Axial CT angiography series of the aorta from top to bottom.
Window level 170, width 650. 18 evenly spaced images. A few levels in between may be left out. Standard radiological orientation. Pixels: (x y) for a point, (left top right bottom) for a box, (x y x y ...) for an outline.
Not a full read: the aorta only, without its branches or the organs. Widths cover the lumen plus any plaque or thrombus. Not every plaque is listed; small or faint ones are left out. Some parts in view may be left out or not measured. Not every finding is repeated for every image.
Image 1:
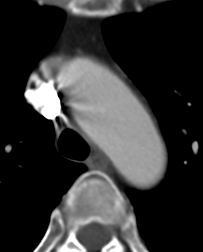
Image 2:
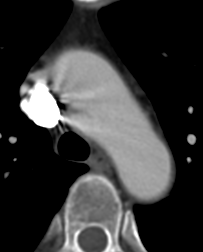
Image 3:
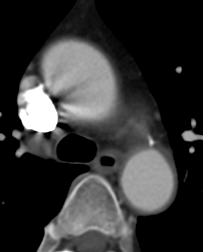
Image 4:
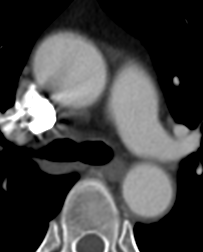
Image 3. Ascending aorta (43 41 115 120): no aneurysm, dissection or stenosis. Descending aorta (121 147 173 212): not aneurysmal, dissected or narrowed.
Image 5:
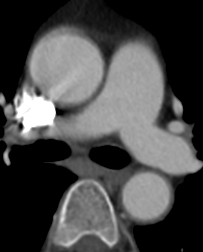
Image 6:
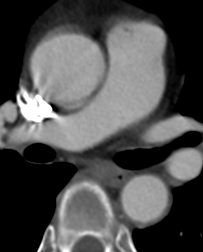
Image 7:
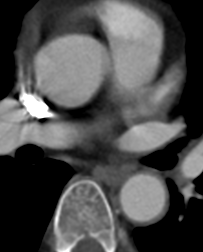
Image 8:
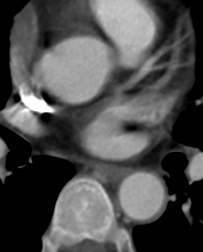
Image 8. Proximal ascending aorta (36 36 115 104): no dissection or stenosis seen. Descending aorta (118 171 164 219): not aneurysmal, dissected or narrowed.
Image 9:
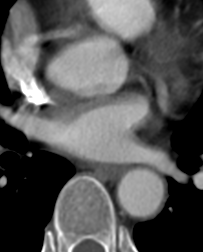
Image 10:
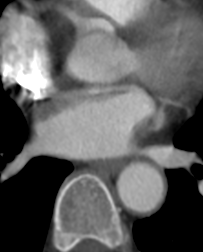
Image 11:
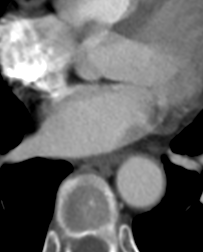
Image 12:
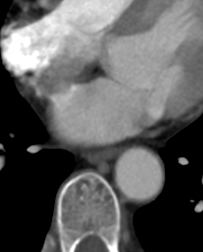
Image 12. Descending aorta (116 147 162 199): not aneurysmal, dissected or narrowed.
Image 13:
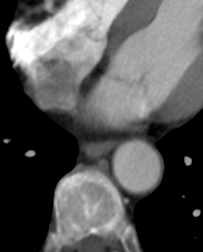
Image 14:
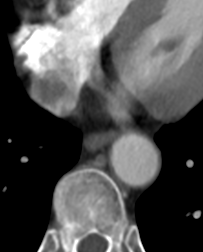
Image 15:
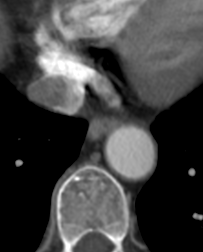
Image 14. Descending aorta (110 132 157 184): no aneurysm, dissection or stenosis.
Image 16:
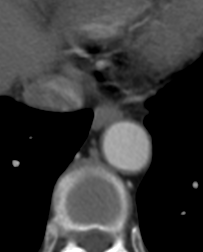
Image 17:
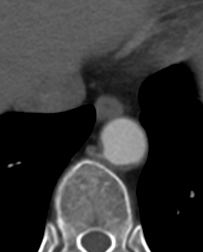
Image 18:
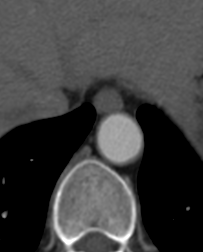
Image 18. Descending aorta (98 114 141 162): not aneurysmal, dissected or narrowed.
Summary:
No dissection or stenosis on these images.